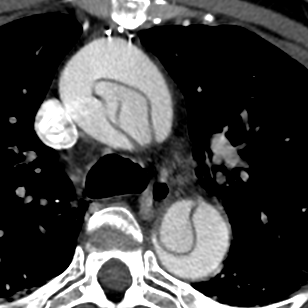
Axial CT angiography image of the chest.
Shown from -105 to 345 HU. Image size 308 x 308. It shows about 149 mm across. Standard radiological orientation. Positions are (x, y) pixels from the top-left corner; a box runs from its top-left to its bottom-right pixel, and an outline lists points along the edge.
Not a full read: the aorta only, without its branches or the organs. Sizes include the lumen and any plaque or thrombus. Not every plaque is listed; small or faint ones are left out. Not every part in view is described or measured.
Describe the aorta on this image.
[{"segment": "ascending aorta", "location": "outline (105, 37) (129, 41) (157, 69) (169, 95) (169, 130) (164, 138) (153, 138) (145, 143) (134, 144) (130, 148) (114, 147) (89, 133) (78, 132) (73, 127) (59, 91) (62, 73) (82, 48) (94, 40)", "finding": "aneurysm with dissection", "size": "about 48 mm wide, cut at a slant", "true lumen": "(133, 115), on the left posterior side, about 220 HU", "false lumen": "(111, 61), about 260 HU"},
{"segment": "descending thoracic aorta", "location": "outline (183, 200) (189, 200) (195, 204) (207, 204) (226, 224) (227, 246) (219, 262) (219, 269) (215, 273) (197, 278) (180, 277) (162, 263) (156, 252) (153, 237) (162, 228) (164, 215) (173, 204)", "finding": "dissection", "size": "38 x 35 mm", "true lumen": "outline (182, 201) (190, 203) (187, 220) (193, 239) (189, 249) (176, 252) (168, 249) (160, 240) (160, 230) (167, 210) (173, 204), along the right anterior wall", "false lumen": "(210, 241), on the left posterior side, near 250 HU"}]
The ascending aorta is involved: Stanford type A.